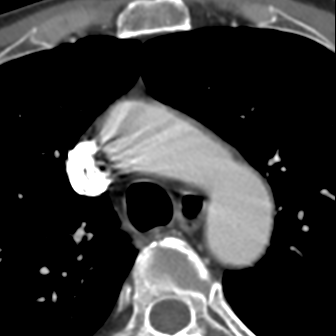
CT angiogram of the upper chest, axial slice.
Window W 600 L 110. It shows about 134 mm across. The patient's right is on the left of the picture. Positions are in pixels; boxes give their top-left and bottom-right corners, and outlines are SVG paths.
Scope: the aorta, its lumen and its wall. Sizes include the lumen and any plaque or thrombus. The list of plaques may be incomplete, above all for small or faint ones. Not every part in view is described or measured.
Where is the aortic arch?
Outline M128 102L150 103L199 125L264 180L271 197V225L263 245L249 260L224 265L208 250V192L202 185L120 168L104 156L99 144L103 122L116 107Z.
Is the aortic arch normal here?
Single lumen, without aneurysm or stenosis.
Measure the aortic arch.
Seen along its length, about 28 mm in width.
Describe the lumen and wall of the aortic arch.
Contrast-filled lumen: about 240 HU.